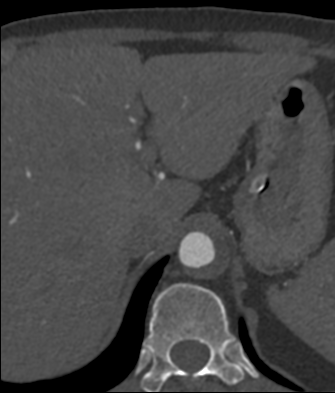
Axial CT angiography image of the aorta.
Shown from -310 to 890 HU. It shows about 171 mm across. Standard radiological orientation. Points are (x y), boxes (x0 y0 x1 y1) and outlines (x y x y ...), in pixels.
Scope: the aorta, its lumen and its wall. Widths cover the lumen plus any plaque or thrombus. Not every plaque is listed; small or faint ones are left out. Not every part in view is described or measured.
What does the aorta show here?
Aorta: (178 229 230 279)
- finding: dissected, with a true and a false lumen
- size: 27 x 25 mm
- true lumen: outline (196 231 204 233 213 242 214 258 205 265 193 268 185 265 179 259 178 250 182 239 188 233), along the right anterior wall, about 460 HU
- false lumen: outline (204 229 218 233 226 241 230 252 226 267 215 277 207 279 194 277 184 268 186 266 198 269 215 258 214 242 203 232), along the left posterior wall, near 30 HU